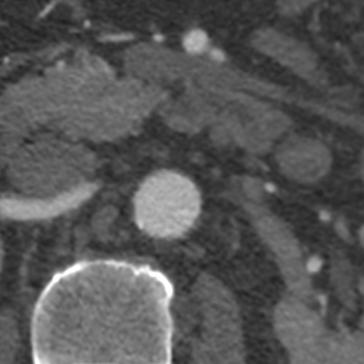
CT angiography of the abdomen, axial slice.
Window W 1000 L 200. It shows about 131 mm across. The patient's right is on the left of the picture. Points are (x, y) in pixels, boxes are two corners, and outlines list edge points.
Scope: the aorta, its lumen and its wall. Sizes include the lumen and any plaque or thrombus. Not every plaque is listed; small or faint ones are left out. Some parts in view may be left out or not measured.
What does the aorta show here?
[{"segment": "abdominal aorta", "location": "outline (161, 171) (184, 176) (199, 193) (199, 213) (176, 237) (150, 235) (135, 224) (135, 193) (149, 176)", "finding": "not aneurysmal, dissected or narrowed", "size": "diameter about 24 mm", "lumen": "about 370 HU", "wall calcification": "(140, 224), on the right posterior side"}]